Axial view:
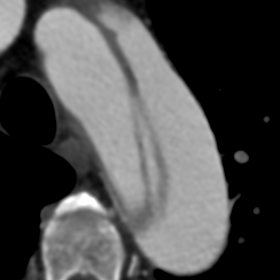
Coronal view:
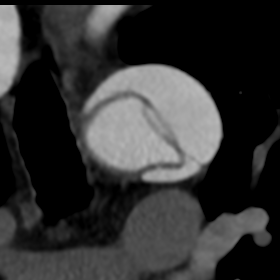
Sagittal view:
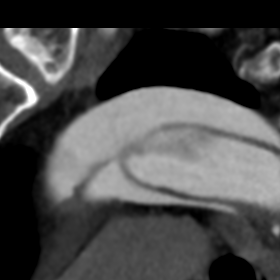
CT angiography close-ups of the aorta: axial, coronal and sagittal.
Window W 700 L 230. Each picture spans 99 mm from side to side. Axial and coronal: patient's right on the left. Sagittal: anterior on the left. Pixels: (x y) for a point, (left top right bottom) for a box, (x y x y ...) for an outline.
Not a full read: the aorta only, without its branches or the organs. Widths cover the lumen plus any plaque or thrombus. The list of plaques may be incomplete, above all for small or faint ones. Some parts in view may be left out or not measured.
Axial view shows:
Aortic arch outline (54 8 75 10 87 20 103 10 136 18 201 109 222 167 227 225 218 255 200 271 172 273 141 250 137 234 147 225 147 214 128 208 118 196 82 122 61 102 48 79 37 43 37 23): dissection, cut lengthwise, about 39 mm wide. True lumen: (85 73). False lumen: outline (105 10 142 24 214 139 227 225 220 251 195 273 168 271 145 252 147 234 167 220 166 165 154 141 161 178 155 187 145 134 131 105 139 98 137 79 116 33 100 19), near 340 HU.
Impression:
Dissection of the aortic arch.